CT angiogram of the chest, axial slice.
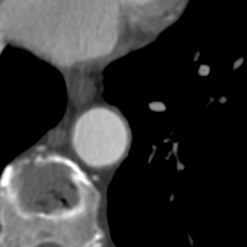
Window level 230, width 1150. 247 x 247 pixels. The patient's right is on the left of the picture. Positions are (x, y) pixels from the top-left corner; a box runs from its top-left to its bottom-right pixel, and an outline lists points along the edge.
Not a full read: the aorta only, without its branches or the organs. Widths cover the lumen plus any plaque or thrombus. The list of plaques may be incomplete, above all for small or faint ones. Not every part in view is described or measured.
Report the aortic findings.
Descending thoracic aorta: (76, 111)-(125, 165)
- finding: not aneurysmal, dissected or narrowed